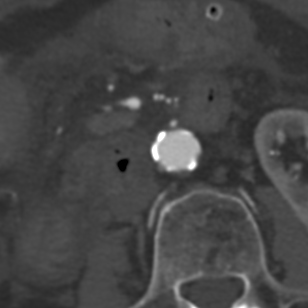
CT angiography of the abdomen, axial slice.
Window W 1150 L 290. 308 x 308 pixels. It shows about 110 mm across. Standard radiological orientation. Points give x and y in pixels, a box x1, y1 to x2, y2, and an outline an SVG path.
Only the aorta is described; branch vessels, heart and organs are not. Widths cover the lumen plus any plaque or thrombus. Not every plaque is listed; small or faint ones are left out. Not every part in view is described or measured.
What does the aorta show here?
Abdominal aorta: outline M173 128H189L202 145L198 166L192 172H169L152 156V146L158 134Z
- finding: not aneurysmal, dissected or narrowed
- size: 18 x 16 mm
- lumen: outline M171 132L195 141L198 153L190 157L184 167H165L162 164L160 145Z
- calcified plaque: (x=161, y=135), along the right anterior wall; (x=192, y=165), along the left posterior wall